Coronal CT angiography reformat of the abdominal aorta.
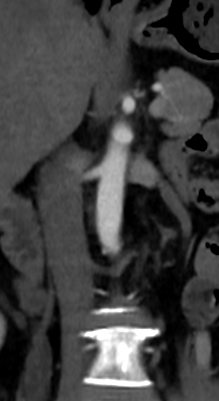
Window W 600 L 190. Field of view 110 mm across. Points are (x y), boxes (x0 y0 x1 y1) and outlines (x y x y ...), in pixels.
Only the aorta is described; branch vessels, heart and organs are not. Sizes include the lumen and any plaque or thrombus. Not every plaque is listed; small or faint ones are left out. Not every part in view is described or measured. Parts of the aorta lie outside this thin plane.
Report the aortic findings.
Abdominal aorta: outline (118 127 125 127 131 138 120 146 125 160 122 165 119 220 114 235 114 245 107 246 98 225 100 222 98 196 101 176 96 170 105 163 116 141 114 134)
- finding: unremarkable
- size: only partly in this plane